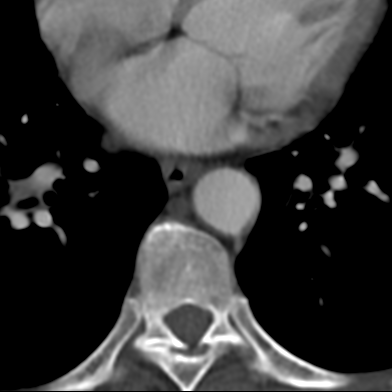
Axial CT angiogram image of the chest.
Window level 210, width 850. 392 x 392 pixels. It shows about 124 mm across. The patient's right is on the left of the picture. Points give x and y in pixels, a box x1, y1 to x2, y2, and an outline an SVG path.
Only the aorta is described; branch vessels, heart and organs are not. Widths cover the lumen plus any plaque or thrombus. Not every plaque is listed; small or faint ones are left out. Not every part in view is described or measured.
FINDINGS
Descending thoracic aorta x1=198 y1=172 x2=256 y2=232: single lumen, without aneurysm or stenosis, measuring 19 by 18 mm.
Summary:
No aneurysm, dissection or stenosis here.